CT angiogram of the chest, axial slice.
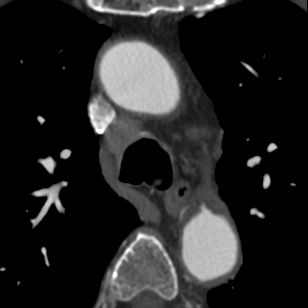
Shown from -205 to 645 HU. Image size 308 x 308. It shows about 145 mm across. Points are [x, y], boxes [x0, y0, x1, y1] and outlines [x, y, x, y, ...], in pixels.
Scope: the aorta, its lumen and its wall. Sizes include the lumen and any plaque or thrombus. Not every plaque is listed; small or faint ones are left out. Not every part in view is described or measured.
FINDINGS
Ascending aorta [101, 43, 178, 112]: single lumen, without aneurysm or stenosis, about 30 mm wide, cut at a slant. Lumen: near 430 HU.
Descending aorta [180, 204, 237, 282]: single lumen, without aneurysm or stenosis, about 27 mm wide, cut at a slant. Lumen: outline [203, 210, 226, 222, 236, 245, 235, 260, 230, 268, 205, 279, 193, 274, 183, 257, 184, 230], near 420 HU. Non-calcified plaque or thrombus: [211, 208], on the anterior side; [218, 278], on the posterior side.
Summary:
No aneurysm, dissection or stenosis here. Atherosclerosis, with non-calcified plaque or thrombus.